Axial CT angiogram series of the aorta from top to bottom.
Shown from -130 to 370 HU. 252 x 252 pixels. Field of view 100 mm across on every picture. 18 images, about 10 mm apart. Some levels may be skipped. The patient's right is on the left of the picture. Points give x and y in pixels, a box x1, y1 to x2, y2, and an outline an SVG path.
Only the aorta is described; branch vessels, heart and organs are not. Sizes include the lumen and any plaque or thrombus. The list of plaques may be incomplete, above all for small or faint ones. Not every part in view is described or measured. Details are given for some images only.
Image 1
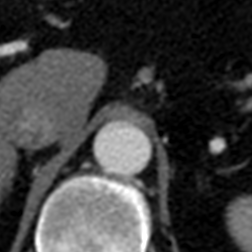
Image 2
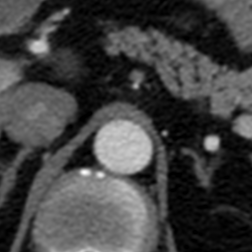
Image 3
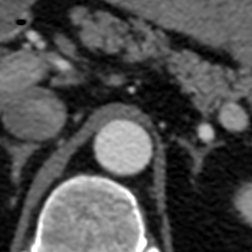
Image 1. Aorta x1=96 y1=123 x2=149 y2=174: normal, 22 x 20 mm.
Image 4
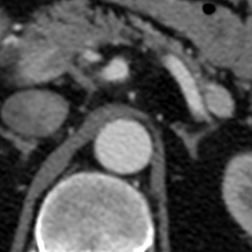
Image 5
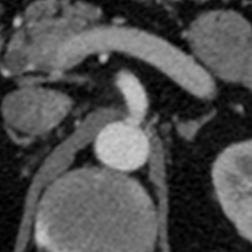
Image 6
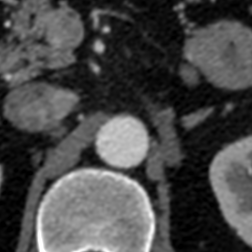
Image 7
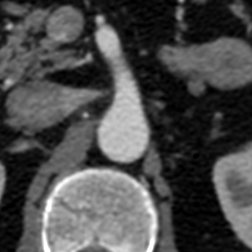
Image 7. Aorta x1=99 y1=94 x2=147 y2=160: unremarkable, short axis about 18 mm (oblique cut).
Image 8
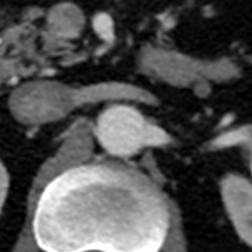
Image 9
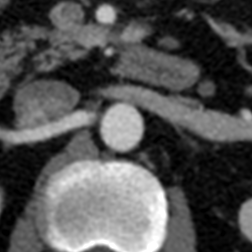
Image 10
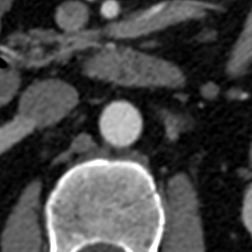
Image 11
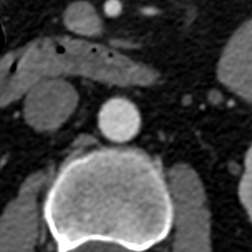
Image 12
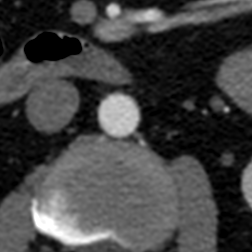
Image 10. Abdominal aorta x1=101 y1=102 x2=139 y2=144: normal, diameter about 16 mm.
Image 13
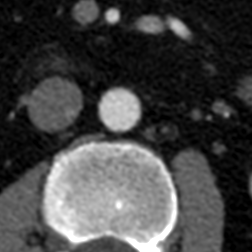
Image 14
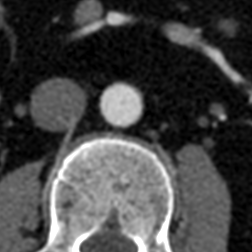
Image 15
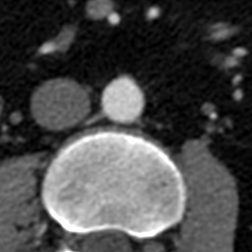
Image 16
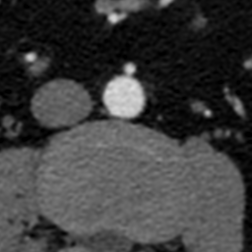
Image 14. Abdominal aorta x1=102 y1=85 x2=139 y2=123: unremarkable, about 16 mm across.
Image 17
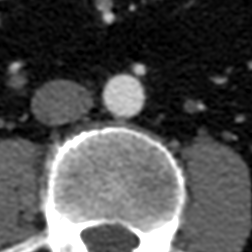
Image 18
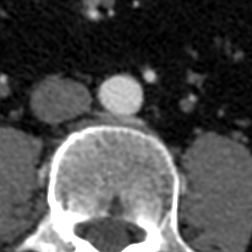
Image 17. Abdominal aorta x1=104 y1=75 x2=142 y2=115: unremarkable, 16 x 15 mm.
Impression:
Normal aorta on these images.